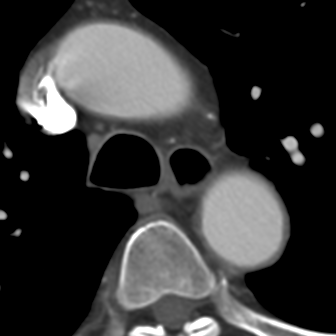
CT angiogram of the chest, axial slice.
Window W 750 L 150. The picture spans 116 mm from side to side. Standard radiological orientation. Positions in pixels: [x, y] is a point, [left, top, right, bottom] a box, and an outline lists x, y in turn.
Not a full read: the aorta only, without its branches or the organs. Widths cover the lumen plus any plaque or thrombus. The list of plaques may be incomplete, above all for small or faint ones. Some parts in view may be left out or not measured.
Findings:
Ascending aorta [50, 23, 189, 117]: not aneurysmal, dissected or narrowed, about 30 mm wide, cut at a slant. Lumen: near 280 HU.
Descending aorta [202, 175, 282, 265]: not aneurysmal, dissected or narrowed, diameter about 30 mm.
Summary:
No aneurysm, dissection or stenosis here.